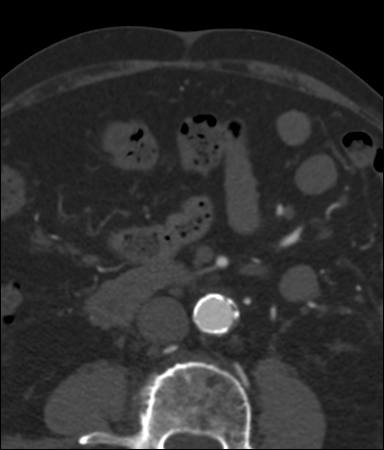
CT angiography of the abdomen, axial slice.
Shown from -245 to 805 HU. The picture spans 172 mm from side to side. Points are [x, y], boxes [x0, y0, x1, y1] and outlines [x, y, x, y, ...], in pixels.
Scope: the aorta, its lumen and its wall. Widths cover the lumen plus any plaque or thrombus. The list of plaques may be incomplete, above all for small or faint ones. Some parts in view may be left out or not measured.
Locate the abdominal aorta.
Outline [209, 294, 228, 297, 237, 309, 237, 319, 228, 331, 221, 335, 207, 335, 194, 325, 195, 303].
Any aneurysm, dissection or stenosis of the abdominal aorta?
Wall thickening from plaque or thrombus, without a tight stenosis.
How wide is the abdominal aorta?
20 x 19 mm.
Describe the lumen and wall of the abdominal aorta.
Lumen: outline [208, 302, 221, 303, 228, 309, 228, 323, 220, 327, 207, 327, 201, 323, 198, 311], taking 45% of the vessel's area, near 430 HU. Calcified plaque: [217, 296], nearly circumferential.